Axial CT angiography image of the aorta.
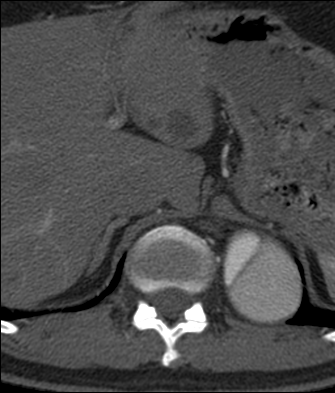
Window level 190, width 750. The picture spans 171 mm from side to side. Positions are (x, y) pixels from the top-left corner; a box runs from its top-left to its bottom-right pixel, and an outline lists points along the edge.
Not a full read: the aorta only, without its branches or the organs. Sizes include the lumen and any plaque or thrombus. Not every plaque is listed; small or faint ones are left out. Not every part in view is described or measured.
FINDINGS
Aorta outline (242, 231) (260, 232) (281, 244) (289, 253) (299, 274) (299, 304) (289, 317) (278, 323) (260, 323) (249, 319) (238, 313) (228, 300) (223, 279) (223, 250) (227, 241) (234, 234): dissection, 51 x 38 mm. True lumen: outline (242, 232) (254, 233) (260, 239) (260, 245) (257, 251) (249, 256) (232, 285) (229, 286) (225, 284) (224, 279) (225, 258) (229, 244), on the right anterior side, about 290 HU. False lumen: outline (275, 245) (289, 257) (298, 272) (294, 281) (298, 285) (295, 288) (299, 291) (299, 302) (293, 311) (278, 319) (253, 319) (238, 309) (230, 292) (233, 284) (252, 270), on the left posterior side, about 190 HU. Non-calcified wall material: outline (258, 232) (272, 238) (275, 242) (269, 240) (262, 243) (257, 235), on the anterior side, about 70 HU.
Conclusion:
Dissection of the aorta.